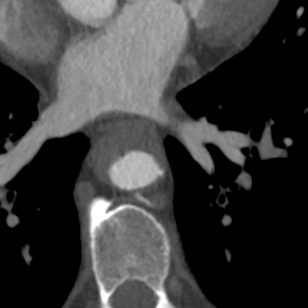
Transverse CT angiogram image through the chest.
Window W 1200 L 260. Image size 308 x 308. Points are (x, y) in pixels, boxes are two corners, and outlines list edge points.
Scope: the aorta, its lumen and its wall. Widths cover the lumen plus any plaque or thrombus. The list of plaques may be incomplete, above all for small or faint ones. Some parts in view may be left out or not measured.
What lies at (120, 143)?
False lumen of the descending aorta.
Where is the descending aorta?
Outline (116, 131) (136, 131) (154, 141) (161, 154) (163, 171) (150, 184) (127, 190) (109, 182) (98, 171) (95, 153) (100, 143).
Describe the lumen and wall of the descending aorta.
True lumen: outline (129, 152) (144, 152) (152, 156) (159, 168) (150, 184) (127, 190) (112, 181) (110, 166), along the left posterior wall. False lumen: outline (116, 131) (136, 131) (152, 139) (161, 154) (161, 160) (138, 149) (123, 155) (118, 153) (109, 164) (108, 176) (105, 178) (95, 166) (95, 153) (100, 143), along the right anterior wall, near 70 HU.
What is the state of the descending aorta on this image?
Dissected, with a true and a false lumen.